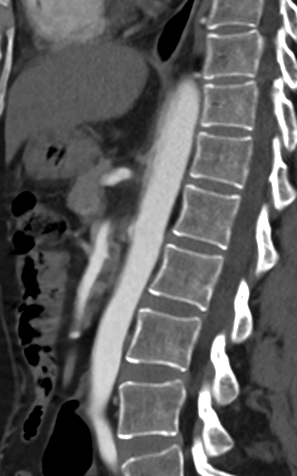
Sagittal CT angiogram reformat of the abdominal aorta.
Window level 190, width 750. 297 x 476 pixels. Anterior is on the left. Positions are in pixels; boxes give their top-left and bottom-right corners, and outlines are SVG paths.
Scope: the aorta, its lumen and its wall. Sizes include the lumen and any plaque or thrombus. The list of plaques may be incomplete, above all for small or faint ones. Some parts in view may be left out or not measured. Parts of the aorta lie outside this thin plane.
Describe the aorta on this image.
Aorta from the diaphragm to the abdominal part: outline M185 83L193 85L197 96L190 147L155 261L122 339L115 378L99 411L106 426H95L92 373L100 326L129 262L133 248L130 228L139 219L155 163L159 162V147L165 144L163 131Z
- finding: no aneurysm, dissection or stenosis